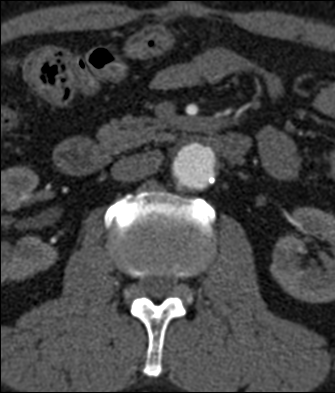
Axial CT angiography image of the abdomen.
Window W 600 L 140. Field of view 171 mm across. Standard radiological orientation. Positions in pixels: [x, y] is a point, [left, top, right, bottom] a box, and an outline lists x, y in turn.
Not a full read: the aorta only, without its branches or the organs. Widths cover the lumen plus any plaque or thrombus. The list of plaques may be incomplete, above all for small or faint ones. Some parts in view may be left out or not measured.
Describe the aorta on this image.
Abdominal aorta [174, 144, 214, 188]: single lumen, without aneurysm or stenosis, about 22 mm across. Calcified plaque: [211, 180], along the left posterior wall.